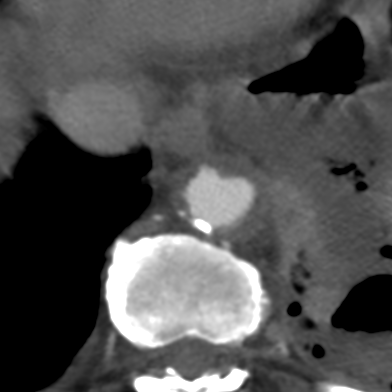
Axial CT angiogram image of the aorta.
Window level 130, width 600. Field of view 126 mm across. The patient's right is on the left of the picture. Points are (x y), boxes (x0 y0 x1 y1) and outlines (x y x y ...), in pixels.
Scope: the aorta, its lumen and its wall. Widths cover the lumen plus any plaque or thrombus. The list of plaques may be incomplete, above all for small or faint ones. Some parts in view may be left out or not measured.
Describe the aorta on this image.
Aorta outline (200 157 238 161 261 178 261 207 240 230 202 232 177 211 172 198 175 177 185 165): non-enhancing wall thickening beside the lumen, 30 x 24 mm. Lumen: outline (202 170 214 171 220 179 243 179 250 186 250 201 227 224 215 225 191 213 187 188), taking 45% of the vessel's area. Wall thickening: (229 169), about 40 HU. Wall calcification: (203 226), along the right posterior wall.